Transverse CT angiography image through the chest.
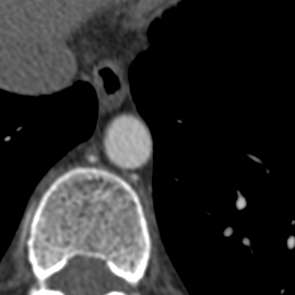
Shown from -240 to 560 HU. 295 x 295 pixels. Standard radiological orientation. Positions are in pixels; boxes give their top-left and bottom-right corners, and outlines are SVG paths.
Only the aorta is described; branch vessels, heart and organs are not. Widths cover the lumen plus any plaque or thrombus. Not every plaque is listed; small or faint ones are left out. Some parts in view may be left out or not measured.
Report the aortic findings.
[{"segment": "descending aorta", "location": "x1=105 y1=115 x2=150 y2=167", "finding": "single lumen, without aneurysm or stenosis"}]